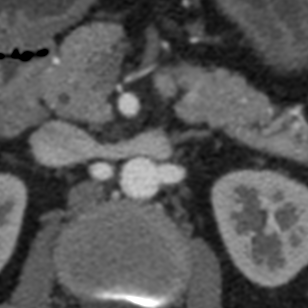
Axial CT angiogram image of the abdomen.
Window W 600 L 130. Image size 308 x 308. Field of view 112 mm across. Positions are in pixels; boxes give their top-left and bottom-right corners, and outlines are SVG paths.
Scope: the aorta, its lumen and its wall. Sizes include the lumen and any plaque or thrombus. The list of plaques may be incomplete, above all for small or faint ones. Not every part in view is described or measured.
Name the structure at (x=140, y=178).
Lumen of the abdominal aorta.
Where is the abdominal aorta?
Outline M132 159H147L156 166H165L170 170V178L160 182L151 195L133 197L123 189V168Z.
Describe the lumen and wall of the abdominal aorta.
Lumen: near 270 HU.
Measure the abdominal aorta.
About 14 mm wide, cut at a slant.
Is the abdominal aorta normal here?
Normal.